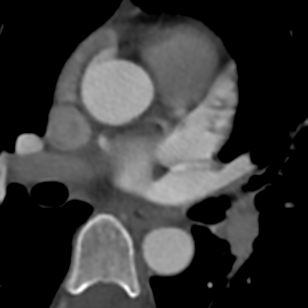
Axial CT angiography image of the chest.
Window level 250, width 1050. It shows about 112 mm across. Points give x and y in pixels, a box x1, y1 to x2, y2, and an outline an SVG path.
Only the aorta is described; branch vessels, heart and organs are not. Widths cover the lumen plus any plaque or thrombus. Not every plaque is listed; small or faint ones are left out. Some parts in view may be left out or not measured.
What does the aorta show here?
[{"segment": "proximal ascending aorta", "location": "x1=81 y1=52 x2=152 y2=125", "finding": "normal", "size": "measuring 27 by 24 mm"},
{"segment": "descending thoracic aorta", "location": "x1=146 y1=231 x2=189 y2=271", "finding": "unremarkable", "size": "16 x 15 mm", "lumen": "about 390 HU"}]